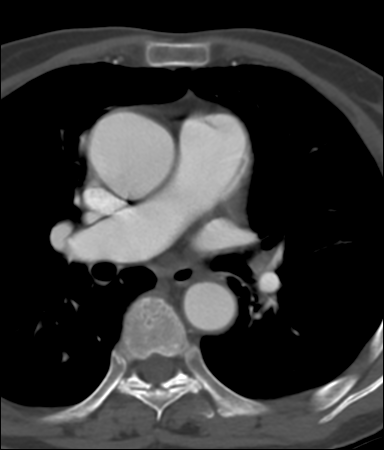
Axial CT angiogram image of the chest.
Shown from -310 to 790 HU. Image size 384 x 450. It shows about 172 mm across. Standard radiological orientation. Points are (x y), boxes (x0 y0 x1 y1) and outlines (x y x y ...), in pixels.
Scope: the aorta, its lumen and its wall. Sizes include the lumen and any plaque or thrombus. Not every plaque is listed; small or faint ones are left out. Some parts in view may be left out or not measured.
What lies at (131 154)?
Patent lumen of the ascending aorta.
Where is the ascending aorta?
(90 113 173 195).
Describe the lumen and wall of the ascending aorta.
Patent lumen: near 440 HU.
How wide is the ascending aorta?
Measuring 38 by 36 mm.
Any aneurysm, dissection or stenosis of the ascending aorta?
Borderline calibre; not dissected or narrowed.
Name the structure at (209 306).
Patent lumen of the descending thoracic aorta.
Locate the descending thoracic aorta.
(185 284 233 329).
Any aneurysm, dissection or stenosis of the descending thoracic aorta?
No aneurysm, dissection or stenosis.
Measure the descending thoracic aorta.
Diameter about 22 mm.
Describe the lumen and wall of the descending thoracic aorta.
Patent lumen: near 420 HU.